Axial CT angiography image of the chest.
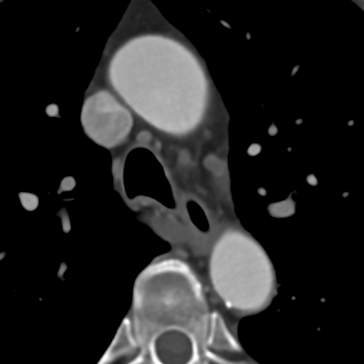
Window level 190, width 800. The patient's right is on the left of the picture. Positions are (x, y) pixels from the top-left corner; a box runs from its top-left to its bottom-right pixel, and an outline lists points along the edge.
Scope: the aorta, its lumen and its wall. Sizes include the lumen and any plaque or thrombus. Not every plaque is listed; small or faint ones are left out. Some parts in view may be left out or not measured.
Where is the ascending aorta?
Outline (142, 37) (162, 37) (180, 45) (196, 61) (204, 77) (204, 105) (198, 121) (187, 130) (176, 133) (159, 128) (138, 114) (112, 83) (112, 61) (126, 45).
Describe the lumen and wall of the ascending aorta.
Lumen: about 320 HU.
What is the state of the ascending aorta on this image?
Not aneurysmal, dissected or narrowed.
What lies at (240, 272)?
Lumen of the descending thoracic aorta.
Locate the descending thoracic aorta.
Outline (229, 232) (237, 232) (252, 241) (269, 264) (269, 292) (256, 307) (224, 307) (220, 303) (222, 296) (211, 277) (211, 258) (215, 246).
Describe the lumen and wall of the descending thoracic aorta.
Lumen: about 330 HU.
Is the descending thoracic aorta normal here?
No aneurysm, dissection or stenosis.